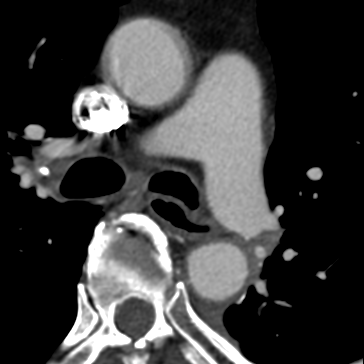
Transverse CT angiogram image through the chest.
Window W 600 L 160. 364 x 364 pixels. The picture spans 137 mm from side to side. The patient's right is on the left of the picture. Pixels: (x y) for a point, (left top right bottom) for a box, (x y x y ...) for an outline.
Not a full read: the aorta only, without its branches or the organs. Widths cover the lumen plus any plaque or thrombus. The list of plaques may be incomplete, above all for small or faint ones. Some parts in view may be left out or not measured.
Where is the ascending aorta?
Outline (140 19 159 23 182 59 180 87 158 104 141 104 117 93 110 86 106 71 106 52 115 34 123 26).
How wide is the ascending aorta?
About 30 mm across.
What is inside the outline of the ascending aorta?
Patent lumen: about 250 HU.
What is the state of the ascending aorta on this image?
Not aneurysmal, dissected or narrowed.
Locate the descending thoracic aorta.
Outline (210 245 235 247 246 263 246 275 240 287 222 297 202 295 190 279 190 257 200 248).
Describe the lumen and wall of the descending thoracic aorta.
Patent lumen: near 250 HU.
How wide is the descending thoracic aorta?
About 21 mm across.
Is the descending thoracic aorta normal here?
Single lumen, without aneurysm or stenosis.